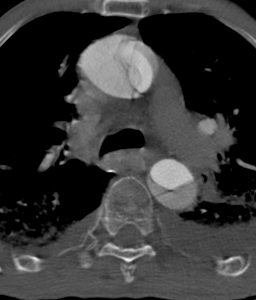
Transverse CT angiogram image through the chest.
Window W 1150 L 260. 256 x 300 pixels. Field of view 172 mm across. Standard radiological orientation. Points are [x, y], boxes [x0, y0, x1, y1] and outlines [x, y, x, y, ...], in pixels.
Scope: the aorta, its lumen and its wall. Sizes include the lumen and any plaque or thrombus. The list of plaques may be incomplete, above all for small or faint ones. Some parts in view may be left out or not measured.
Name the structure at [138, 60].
True lumen of the ascending aorta.
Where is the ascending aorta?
[80, 35, 155, 97].
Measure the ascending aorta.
About 41 mm wide, cut at a slant.
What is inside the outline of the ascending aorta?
True lumen: outline [124, 35, 129, 40, 141, 42, 152, 52, 155, 59, 149, 62, 153, 64, 154, 69, 150, 85, 137, 96, 128, 92, 131, 88, 124, 84, 124, 74, 121, 72, 123, 67, 120, 64, 122, 62, 118, 61, 122, 58, 119, 42], along the left wall. False lumen: outline [113, 36, 122, 37, 118, 42, 121, 56, 117, 59, 117, 62, 122, 67, 120, 72, 123, 74, 123, 84, 129, 89, 126, 91, 129, 97, 106, 92, 94, 83, 80, 65, 83, 54, 91, 45, 105, 41], along the right wall, near 420 HU.
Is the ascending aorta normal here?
Dissection, with two lumens.
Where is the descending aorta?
[149, 159, 196, 206].
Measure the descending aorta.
Measuring 35 by 29 mm.
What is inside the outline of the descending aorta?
True lumen: [169, 174], on the anterior side. False lumen: outline [189, 187, 194, 187, 196, 193, 193, 198, 183, 206, 168, 206, 161, 202, 155, 194, 164, 191, 174, 195, 182, 195, 182, 192], on the posterior side, about 260 HU.
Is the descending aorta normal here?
Dissection, with two lumens.
Stanford type A dissection, since it involves the ascending aorta.